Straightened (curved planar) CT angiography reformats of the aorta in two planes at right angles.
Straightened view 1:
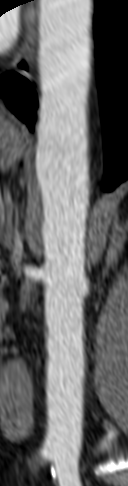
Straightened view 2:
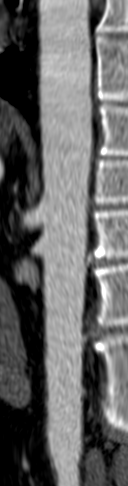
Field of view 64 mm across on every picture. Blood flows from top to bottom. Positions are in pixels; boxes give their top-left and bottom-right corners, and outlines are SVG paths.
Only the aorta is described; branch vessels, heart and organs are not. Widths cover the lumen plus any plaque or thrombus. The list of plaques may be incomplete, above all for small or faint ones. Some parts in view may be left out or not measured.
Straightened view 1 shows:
[{"segment": "aorta from the descending thoracic part to the abdominal part", "location": "x1=38 y1=0 x2=90 y2=485", "finding": "single lumen, without aneurysm or stenosis", "size": "up to about 24 mm wide on this picture", "wall calcification": "(x=53, y=472)"}]
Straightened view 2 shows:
[{"segment": "aorta from the descending thoracic part to the abdominal part", "location": "x1=37 y1=0 x2=90 y2=485", "finding": "single lumen, without aneurysm or stenosis", "size": "greatest width here about 24 mm", "non-calcified wall material": "(x=55, y=475)"}]
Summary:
No aneurysm, dissection or stenosis here. Atherosclerosis, with calcified plaque and non-calcified plaque or thrombus.